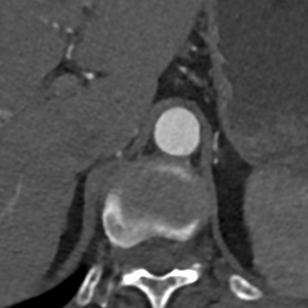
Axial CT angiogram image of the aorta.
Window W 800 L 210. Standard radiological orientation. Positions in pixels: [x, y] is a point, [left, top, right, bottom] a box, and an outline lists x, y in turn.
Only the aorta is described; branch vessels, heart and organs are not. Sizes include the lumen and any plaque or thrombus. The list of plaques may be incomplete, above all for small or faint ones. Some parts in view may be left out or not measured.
Findings:
Aorta [155, 108, 199, 153]: no aneurysm, dissection or stenosis.
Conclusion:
No aneurysm, dissection or stenosis here.